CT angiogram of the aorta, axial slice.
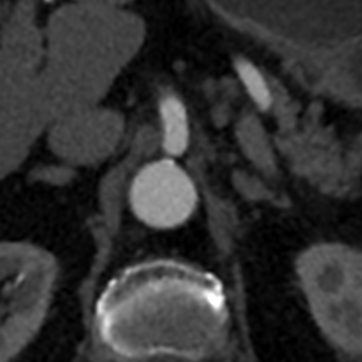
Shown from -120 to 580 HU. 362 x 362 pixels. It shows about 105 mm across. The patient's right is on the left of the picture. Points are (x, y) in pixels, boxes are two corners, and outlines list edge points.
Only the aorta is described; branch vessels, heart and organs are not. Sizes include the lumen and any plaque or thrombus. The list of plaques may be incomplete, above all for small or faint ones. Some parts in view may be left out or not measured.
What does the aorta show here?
[{"segment": "aorta", "location": "(133, 161)-(194, 224)", "finding": "not aneurysmal, dissected or narrowed", "size": "about 18 mm across"}]